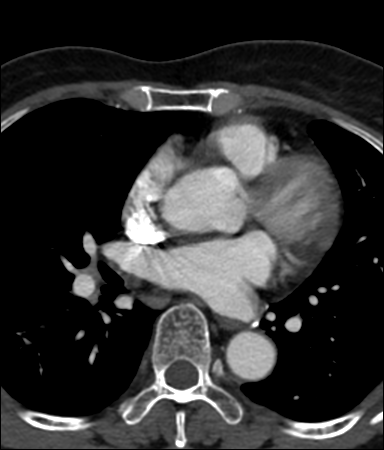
CT angiogram of the chest, axial slice.
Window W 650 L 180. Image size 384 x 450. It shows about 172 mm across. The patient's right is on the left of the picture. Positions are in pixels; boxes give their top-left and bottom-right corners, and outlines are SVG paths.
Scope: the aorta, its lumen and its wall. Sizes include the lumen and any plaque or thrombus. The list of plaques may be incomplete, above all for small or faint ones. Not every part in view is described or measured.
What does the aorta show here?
Descending thoracic aorta x1=227 y1=333 x2=273 y2=378: no aneurysm, dissection or stenosis, measuring 22 by 20 mm.